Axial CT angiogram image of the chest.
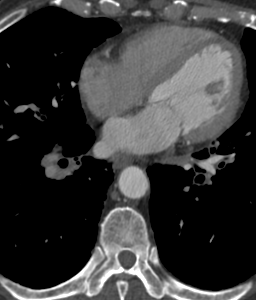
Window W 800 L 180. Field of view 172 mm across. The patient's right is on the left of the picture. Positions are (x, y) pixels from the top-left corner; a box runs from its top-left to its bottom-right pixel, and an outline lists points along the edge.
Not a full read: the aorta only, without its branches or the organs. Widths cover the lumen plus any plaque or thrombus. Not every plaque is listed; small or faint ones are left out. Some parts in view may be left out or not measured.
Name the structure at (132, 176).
Contrast-filled lumen of the descending thoracic aorta.
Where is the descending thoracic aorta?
(120, 168)-(146, 196).
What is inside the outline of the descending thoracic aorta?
Contrast-filled lumen: near 310 HU.
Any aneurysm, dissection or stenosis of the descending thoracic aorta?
Single lumen, without aneurysm or stenosis.
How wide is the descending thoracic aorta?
20 x 18 mm.